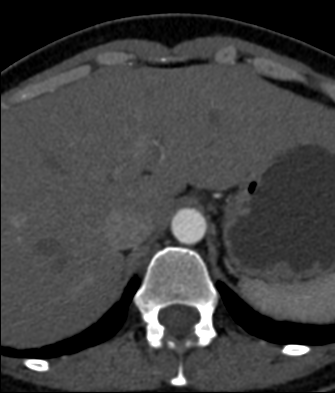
Axial CT angiogram image of the aorta.
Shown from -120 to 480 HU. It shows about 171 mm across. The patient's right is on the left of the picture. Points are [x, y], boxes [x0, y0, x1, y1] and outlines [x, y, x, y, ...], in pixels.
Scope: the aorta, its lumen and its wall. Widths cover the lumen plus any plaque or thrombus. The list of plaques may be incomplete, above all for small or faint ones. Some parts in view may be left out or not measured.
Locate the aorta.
Outline [181, 210, 194, 210, 202, 216, 205, 222, 202, 236, 191, 243, 181, 241, 173, 232, 174, 216].
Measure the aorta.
Measuring 18 by 17 mm.
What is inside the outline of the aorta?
Contrast-filled lumen: about 300 HU.
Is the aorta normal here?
Normal.